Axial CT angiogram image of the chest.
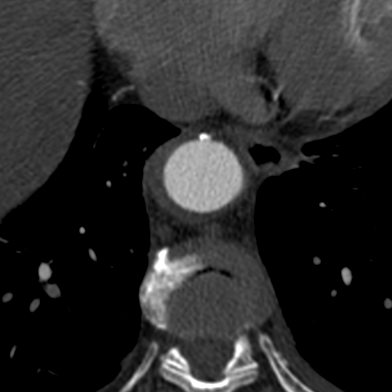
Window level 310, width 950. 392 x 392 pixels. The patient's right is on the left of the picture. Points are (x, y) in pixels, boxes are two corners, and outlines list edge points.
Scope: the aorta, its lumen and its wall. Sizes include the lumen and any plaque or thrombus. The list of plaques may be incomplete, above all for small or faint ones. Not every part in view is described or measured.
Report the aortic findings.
Descending aorta outline (199, 135) (208, 135) (234, 155) (240, 167) (240, 187) (217, 214) (206, 219) (187, 219) (175, 214) (159, 198) (152, 184) (152, 166) (159, 152) (173, 140): non-enhancing wall thickening beside the lumen. Contrast-filled lumen: outline (207, 139) (219, 142) (234, 155) (240, 167) (240, 187) (217, 208) (192, 210) (180, 205) (168, 193) (164, 168) (176, 149) (187, 142), taking 75% of the vessel's area. Wall thickening: outline (180, 138) (185, 138) (186, 143) (174, 150) (163, 168) (165, 189) (185, 209) (201, 213) (213, 211) (212, 217) (187, 219) (175, 214) (159, 198) (152, 184) (155, 158) (166, 145), on the right side, about 60 HU.